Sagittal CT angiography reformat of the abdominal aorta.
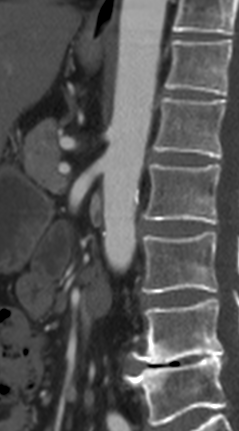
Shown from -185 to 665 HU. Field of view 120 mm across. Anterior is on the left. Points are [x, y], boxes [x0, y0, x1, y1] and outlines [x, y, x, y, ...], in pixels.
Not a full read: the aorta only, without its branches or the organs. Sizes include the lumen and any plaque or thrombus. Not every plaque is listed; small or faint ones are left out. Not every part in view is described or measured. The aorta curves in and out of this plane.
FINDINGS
Aorta from the descending thoracic part to the abdominal part outline [124, 0, 166, 0, 166, 3, 150, 125, 138, 177, 135, 246, 127, 266, 116, 269, 105, 251, 102, 166, 109, 146, 105, 132, 114, 109]: no aneurysm, dissection or stenosis, greatest width here about 21 mm.
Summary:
No aneurysm, dissection or stenosis here.